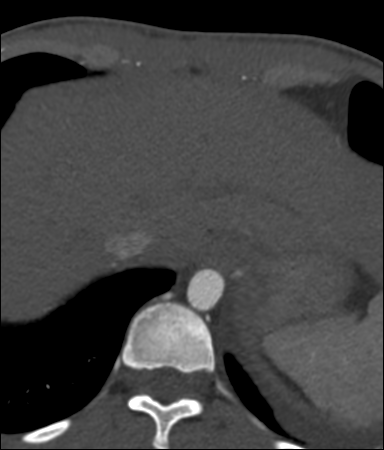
CT angiogram of the aorta, axial slice.
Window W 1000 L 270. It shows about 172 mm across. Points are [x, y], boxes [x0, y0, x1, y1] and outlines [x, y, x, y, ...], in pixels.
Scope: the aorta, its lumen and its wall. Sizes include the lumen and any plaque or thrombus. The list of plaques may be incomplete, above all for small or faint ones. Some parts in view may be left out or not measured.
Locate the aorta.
[188, 270, 222, 309].
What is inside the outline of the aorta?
Patent lumen: about 410 HU.
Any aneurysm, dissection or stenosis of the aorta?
Normal.
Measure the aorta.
About 15 mm wide, cut at a slant.